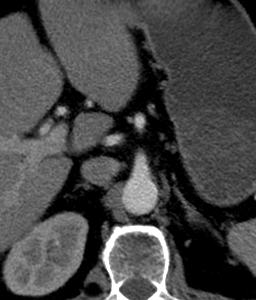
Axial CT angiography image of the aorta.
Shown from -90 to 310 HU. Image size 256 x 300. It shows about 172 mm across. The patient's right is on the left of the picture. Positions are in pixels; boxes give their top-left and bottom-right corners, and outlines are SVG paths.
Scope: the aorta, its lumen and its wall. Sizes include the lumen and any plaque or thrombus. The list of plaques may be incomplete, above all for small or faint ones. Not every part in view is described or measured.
Aorta:
Aorta x1=122 y1=176 x2=156 y2=213: not aneurysmal, dissected or narrowed, about 24 mm across. Patent lumen: about 180 HU.
Summary:
No aneurysm, dissection or stenosis here.